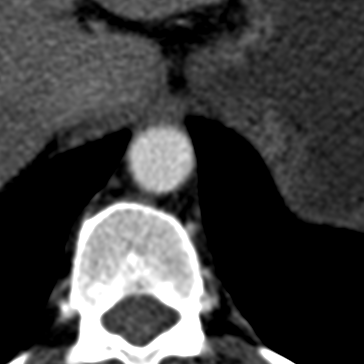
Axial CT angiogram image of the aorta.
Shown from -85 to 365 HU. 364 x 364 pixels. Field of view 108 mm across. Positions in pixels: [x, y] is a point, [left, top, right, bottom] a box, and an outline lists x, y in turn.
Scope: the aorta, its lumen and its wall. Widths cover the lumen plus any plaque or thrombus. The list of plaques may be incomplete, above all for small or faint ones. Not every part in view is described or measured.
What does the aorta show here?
Aorta: [130, 125, 193, 192]
- finding: no aneurysm, dissection or stenosis
- size: 20 x 18 mm